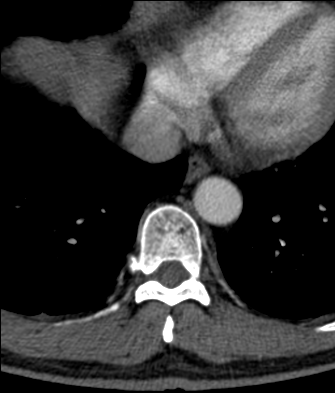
Transverse CT angiogram image through the chest.
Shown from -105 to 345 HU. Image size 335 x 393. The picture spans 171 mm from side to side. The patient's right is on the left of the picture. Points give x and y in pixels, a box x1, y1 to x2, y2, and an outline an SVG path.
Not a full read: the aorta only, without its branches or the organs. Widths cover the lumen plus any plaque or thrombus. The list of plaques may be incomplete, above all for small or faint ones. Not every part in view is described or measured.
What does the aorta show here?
[{"segment": "descending thoracic aorta", "location": "x1=194 y1=178 x2=240 y2=223", "finding": "single lumen, without aneurysm or stenosis", "size": "measuring 24 by 23 mm", "lumen": "about 190 HU"}]